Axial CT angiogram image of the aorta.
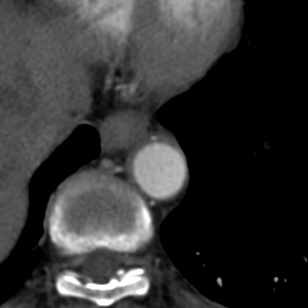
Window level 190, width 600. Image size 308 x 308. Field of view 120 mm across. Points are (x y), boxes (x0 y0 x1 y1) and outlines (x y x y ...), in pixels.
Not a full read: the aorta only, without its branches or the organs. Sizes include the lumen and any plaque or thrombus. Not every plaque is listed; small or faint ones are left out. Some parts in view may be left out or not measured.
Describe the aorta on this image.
Aorta (132 140 185 198): single lumen, without aneurysm or stenosis, measuring 23 by 20 mm.